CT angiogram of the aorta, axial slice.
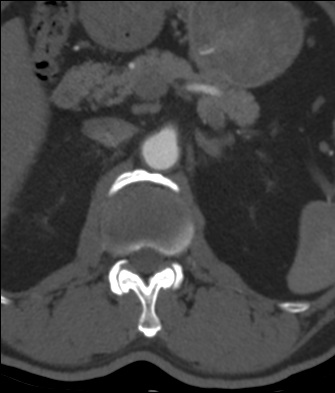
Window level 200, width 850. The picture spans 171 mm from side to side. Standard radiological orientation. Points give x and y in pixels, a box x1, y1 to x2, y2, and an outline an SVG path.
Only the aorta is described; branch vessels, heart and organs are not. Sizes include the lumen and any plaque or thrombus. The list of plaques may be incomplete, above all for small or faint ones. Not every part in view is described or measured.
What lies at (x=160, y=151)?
Contrast-filled lumen of the aorta.
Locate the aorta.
Outline M160 132L172 136L176 144L175 161L165 168L152 167L145 160L143 154L144 144Z.
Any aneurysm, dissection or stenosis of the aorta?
Not aneurysmal, dissected or narrowed.
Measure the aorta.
Diameter about 18 mm.
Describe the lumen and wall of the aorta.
Contrast-filled lumen: near 360 HU.